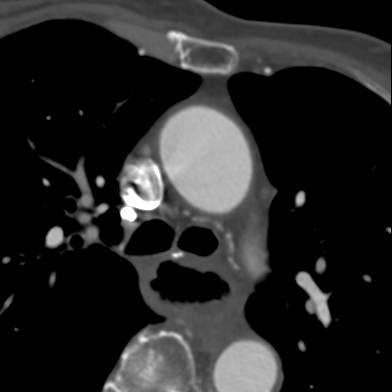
CT angiography of the chest, axial slice.
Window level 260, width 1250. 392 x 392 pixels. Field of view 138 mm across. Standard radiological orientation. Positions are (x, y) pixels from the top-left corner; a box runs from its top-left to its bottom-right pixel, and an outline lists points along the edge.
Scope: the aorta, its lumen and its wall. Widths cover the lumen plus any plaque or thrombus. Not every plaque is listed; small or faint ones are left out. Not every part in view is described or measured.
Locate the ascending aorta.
(160, 107)-(250, 211).
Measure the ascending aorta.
Short axis about 30 mm (oblique cut).
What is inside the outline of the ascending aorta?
Patent lumen: about 520 HU.
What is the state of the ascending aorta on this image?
Single lumen, without aneurysm or stenosis.
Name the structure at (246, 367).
Patent lumen of the descending aorta.
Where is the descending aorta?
(215, 341)-(279, 391).
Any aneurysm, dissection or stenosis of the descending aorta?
Single lumen, without aneurysm or stenosis.
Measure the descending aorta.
Partly outside the picture.
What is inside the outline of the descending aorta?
Patent lumen: near 510 HU. Non-calcified plaque or thrombus: (276, 387), on the left posterior side, near 50 HU.